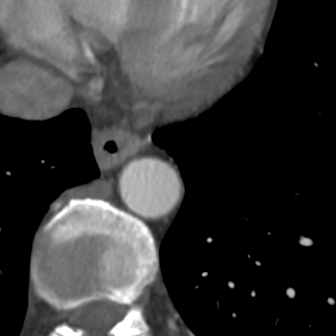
CT angiography of the aorta, axial slice.
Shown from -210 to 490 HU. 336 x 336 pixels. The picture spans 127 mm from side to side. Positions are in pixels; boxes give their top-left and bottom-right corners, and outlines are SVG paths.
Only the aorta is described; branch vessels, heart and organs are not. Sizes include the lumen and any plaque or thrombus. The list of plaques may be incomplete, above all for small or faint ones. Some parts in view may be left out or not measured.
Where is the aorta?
x1=121 y1=158 x2=178 y2=216.
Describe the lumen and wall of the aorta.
Contrast-filled lumen: about 270 HU.
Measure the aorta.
Measuring 23 by 22 mm.
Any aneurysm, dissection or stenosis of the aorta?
Normal.